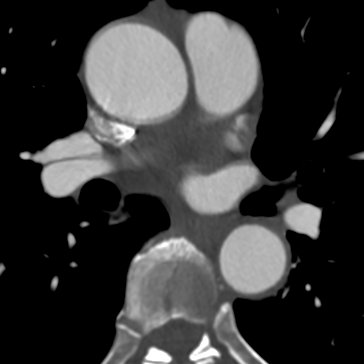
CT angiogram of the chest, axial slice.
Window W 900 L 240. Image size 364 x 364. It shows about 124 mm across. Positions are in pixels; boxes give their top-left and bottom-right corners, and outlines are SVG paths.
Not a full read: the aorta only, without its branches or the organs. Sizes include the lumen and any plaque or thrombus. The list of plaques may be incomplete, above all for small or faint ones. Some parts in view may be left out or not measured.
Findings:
Proximal ascending aorta x1=87 y1=24 x2=187 y2=123: single lumen, without aneurysm or stenosis, diameter about 34 mm. Contrast-filled lumen: near 430 HU.
Descending aorta x1=221 y1=225 x2=285 y2=293: not aneurysmal, dissected or narrowed, diameter about 23 mm. Contrast-filled lumen: about 420 HU.
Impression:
No aneurysm, dissection or stenosis here.